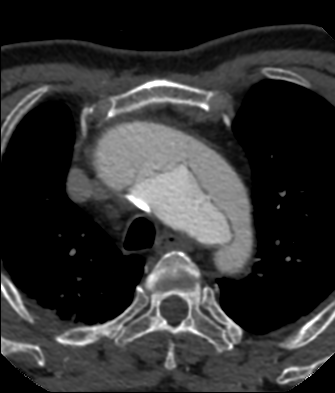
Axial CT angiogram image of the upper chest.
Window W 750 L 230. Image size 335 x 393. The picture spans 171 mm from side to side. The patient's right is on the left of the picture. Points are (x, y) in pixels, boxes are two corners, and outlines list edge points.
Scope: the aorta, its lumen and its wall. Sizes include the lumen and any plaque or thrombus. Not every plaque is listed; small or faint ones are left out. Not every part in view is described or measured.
Findings:
Aortic arch outline (132, 122) (161, 124) (180, 131) (214, 151) (235, 173) (247, 198) (251, 231) (248, 256) (236, 270) (221, 270) (212, 245) (175, 230) (155, 214) (135, 209) (118, 190) (98, 176) (98, 142) (110, 128): dissection, cut lengthwise, about 44 mm wide. True lumen: outline (176, 169) (185, 169) (189, 172) (211, 206) (227, 220) (231, 233) (223, 247) (219, 244) (201, 243) (186, 232) (175, 230) (164, 223) (149, 208) (144, 198) (149, 190) (143, 190) (141, 187) (153, 178) (166, 176). False lumen: (139, 150), near 290 HU. Wall calcification: (143, 206).
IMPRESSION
Dissection of the aortic arch. Calcified plaque.